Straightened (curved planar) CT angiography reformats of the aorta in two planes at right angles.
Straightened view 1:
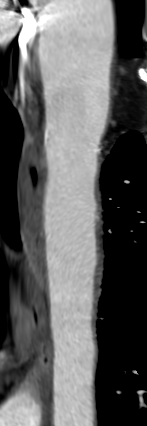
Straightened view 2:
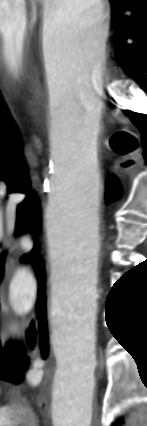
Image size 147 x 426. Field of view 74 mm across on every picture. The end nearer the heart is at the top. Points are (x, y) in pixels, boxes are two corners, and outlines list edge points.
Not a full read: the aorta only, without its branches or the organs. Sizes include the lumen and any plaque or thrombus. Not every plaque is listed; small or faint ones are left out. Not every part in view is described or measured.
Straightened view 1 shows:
Aorta from the ascending part to the descending thoracic part (38, 0)-(113, 425): borderline calibre in the ascending part; not dissected or narrowed, up to about 36 mm wide on this picture. Non-calcified plaque or thrombus: (99, 254), near 50 HU.
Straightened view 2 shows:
Aorta from the ascending part to the descending thoracic part (42, 0)-(107, 425): no aneurysm, dissection or stenosis, up to about 31 mm wide on this picture. Non-calcified plaque or thrombus: (49, 279); (102, 245). Wall calcification: (46, 186); (51, 165).
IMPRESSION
Borderline calibre of the ascending aorta. Atherosclerosis, with calcified and non-calcified wall material.